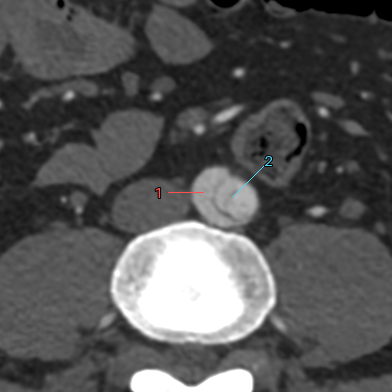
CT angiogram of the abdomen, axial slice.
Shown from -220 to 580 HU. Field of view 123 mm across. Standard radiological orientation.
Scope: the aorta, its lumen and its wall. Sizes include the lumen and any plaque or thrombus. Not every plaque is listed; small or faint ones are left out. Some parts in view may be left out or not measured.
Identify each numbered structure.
1. False lumen of the abdominal aorta.
2. True lumen of the abdominal aorta.
Dissection of the abdominal aorta.